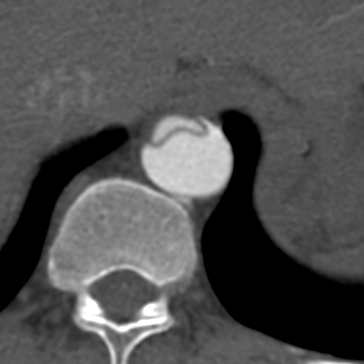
CT angiogram of the aorta, axial slice.
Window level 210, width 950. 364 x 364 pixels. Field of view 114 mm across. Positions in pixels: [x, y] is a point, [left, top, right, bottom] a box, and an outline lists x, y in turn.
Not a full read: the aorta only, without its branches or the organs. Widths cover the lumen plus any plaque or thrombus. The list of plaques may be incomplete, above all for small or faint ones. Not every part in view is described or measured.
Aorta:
Aorta outline [165, 117, 205, 119, 224, 135, 230, 146, 230, 174, 217, 191, 191, 200, 178, 200, 147, 175, 141, 152]: dissected, with a true and a false lumen, about 27 mm across. True lumen: outline [165, 117, 193, 119, 204, 135, 193, 138, 182, 127, 176, 127, 153, 142, 154, 130], on the anterior side. False lumen: [191, 167], near 480 HU.
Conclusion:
Dissection of the aorta.